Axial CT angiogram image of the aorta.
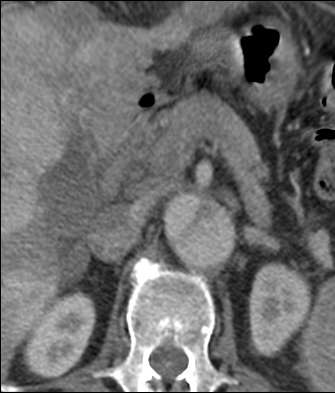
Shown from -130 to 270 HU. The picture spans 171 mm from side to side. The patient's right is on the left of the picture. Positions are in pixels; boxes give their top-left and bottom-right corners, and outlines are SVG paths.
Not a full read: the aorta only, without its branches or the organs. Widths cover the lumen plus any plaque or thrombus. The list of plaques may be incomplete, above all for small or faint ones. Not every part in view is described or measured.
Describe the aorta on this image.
Aorta x1=166 y1=194 x2=232 y2=266: aneurysm with dissection, 40 x 32 mm. True lumen: (x=177, y=222), along the right anterior wall. False lumen: (x=206, y=255), on the left posterior side, near 120 HU.